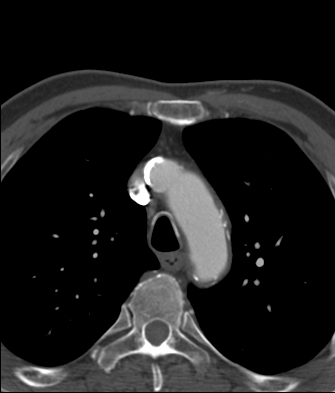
Axial CT angiography image of the upper chest.
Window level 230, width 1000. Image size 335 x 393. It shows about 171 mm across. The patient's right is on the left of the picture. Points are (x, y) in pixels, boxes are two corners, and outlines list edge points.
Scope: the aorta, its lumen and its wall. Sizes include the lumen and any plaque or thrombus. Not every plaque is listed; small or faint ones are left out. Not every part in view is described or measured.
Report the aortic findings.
Aortic arch: outline (157, 156) (178, 162) (186, 172) (194, 174) (222, 209) (228, 231) (226, 262) (215, 285) (205, 286) (189, 278) (189, 241) (169, 206) (168, 196) (147, 188) (140, 181) (141, 168)
- finding: single lumen, without aneurysm or stenosis
- size: seen along its length, about 22 mm in width
- contrast-filled lumen: near 370 HU
- non-calcified plaque or thrombus: outline (191, 262) (194, 265) (194, 282) (187, 275) (187, 268); (203, 283)
- wall calcification: (147, 168); (196, 278)